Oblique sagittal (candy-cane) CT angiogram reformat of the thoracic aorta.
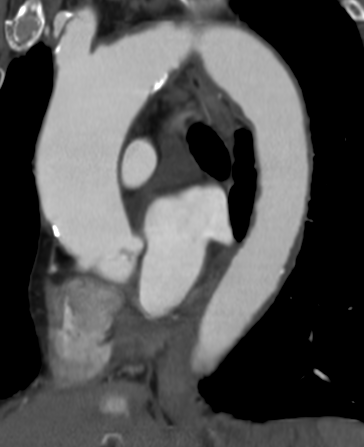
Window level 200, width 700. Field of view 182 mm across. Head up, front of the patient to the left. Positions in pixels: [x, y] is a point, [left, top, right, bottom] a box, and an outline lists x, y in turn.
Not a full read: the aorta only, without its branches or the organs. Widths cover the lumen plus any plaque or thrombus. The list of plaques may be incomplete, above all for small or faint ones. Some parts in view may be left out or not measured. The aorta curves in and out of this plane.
FINDINGS
Aorta from the ascending part to the descending thoracic part [36, 16, 312, 366]: wider than usual, greatest width here about 44 mm. Non-calcified wall material: outline [203, 16, 239, 23, 240, 27, 208, 26, 201, 19]; outline [227, 94, 251, 121, 253, 130, 249, 130, 248, 123, 232, 111, 231, 104, 225, 97]; outline [299, 229, 303, 232, 297, 242, 298, 252, 294, 256, 291, 268, 286, 273, 283, 267]. Calcified plaque: [56, 233]; [157, 86].
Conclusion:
Mild dilatation of the ascending aorta, aortic arch and descending aorta. Calcified plaque and non-calcified plaque or thrombus.